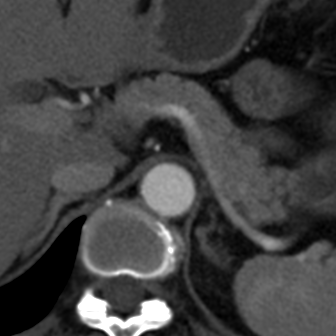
CT angiography of the aorta, axial slice.
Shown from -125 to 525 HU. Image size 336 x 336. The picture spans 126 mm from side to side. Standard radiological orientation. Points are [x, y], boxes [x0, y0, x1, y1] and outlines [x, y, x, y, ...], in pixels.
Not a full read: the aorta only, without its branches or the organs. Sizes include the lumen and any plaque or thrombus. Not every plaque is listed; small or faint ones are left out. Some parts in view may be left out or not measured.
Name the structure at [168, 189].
Lumen of the aorta.
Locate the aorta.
[142, 164, 193, 216].
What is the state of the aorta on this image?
Unremarkable.
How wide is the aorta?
Measuring 20 by 19 mm.
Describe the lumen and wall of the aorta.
Lumen: near 290 HU.